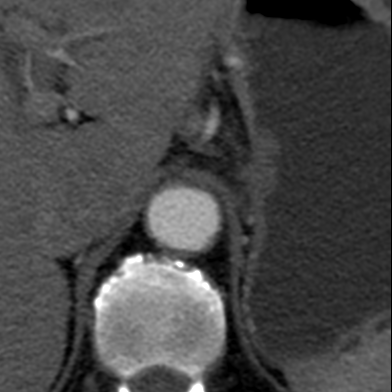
CT angiogram of the aorta, axial slice.
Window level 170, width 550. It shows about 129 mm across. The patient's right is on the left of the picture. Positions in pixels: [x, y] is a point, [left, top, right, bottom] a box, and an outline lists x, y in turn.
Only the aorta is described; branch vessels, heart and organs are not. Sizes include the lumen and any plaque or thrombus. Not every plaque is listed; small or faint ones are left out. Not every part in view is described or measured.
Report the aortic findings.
Aorta [145, 177, 220, 252]: single lumen, without aneurysm or stenosis, 26 x 25 mm. Contrast-filled lumen: outline [178, 187, 206, 193, 217, 210, 217, 229, 198, 250, 172, 248, 159, 241, 149, 227, 151, 200, 166, 189], near 250 HU. Non-calcified plaque or thrombus: outline [170, 177, 195, 177, 203, 181, 209, 191, 178, 186, 153, 195, 152, 191], along the anterior wall, about 60 HU.